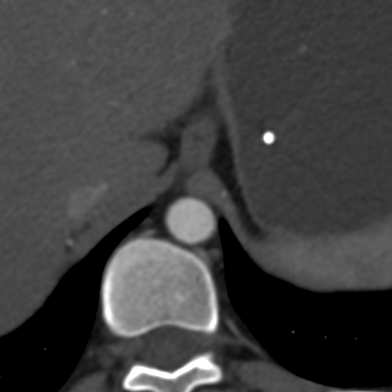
Axial CT angiography image of the aorta.
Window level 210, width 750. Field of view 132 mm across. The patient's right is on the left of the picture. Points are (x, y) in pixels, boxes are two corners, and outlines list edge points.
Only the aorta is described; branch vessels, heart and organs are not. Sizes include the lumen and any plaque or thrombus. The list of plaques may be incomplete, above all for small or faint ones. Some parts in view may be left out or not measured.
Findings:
Aorta (169, 199)-(212, 242): normal, 15 x 14 mm. Lumen: near 320 HU.
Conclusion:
Normal aorta here.